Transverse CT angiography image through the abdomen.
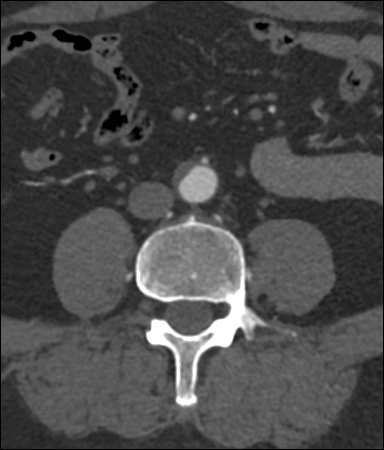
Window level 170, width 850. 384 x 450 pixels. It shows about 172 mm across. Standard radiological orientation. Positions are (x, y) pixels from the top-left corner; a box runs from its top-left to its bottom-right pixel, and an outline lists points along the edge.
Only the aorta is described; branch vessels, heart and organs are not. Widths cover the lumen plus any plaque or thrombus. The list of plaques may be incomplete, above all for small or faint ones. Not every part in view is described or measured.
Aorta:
Abdominal aorta outline (186, 161) (201, 162) (215, 177) (212, 192) (203, 200) (189, 200) (174, 186) (174, 174): no aneurysm, dissection or stenosis, 19 x 17 mm. Contrast-filled lumen: (198, 185), on the left posterior side, about 310 HU. Non-calcified plaque or thrombus: (184, 170), along the right anterior wall.
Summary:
No aneurysm, dissection or stenosis here. Non-calcified plaque or thrombus.